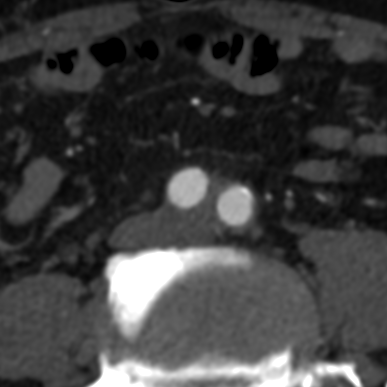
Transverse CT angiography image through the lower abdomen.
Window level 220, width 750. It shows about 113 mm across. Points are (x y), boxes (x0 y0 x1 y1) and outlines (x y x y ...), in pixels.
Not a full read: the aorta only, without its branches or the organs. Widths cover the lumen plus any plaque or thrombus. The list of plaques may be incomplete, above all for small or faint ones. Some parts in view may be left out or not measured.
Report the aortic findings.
[{"segment": "right iliac artery", "location": "outline (184 169 200 169 205 174 203 198 189 207 179 207 170 198 170 181)", "finding": "single lumen, without aneurysm or stenosis", "size": "about 10 mm wide, cut at a slant", "patent lumen": "about 370 HU"},
{"segment": "left iliac artery", "location": "outline (230 188 244 188 251 195 251 214 241 224 228 224 218 214 218 197)", "finding": "no aneurysm, dissection or stenosis", "size": "short axis about 10 mm (oblique cut)"}]